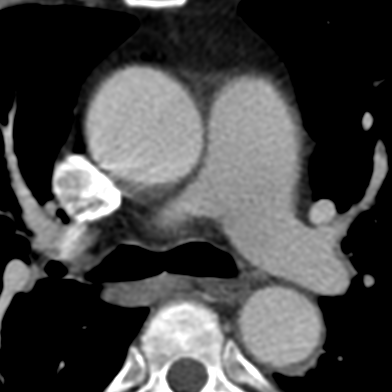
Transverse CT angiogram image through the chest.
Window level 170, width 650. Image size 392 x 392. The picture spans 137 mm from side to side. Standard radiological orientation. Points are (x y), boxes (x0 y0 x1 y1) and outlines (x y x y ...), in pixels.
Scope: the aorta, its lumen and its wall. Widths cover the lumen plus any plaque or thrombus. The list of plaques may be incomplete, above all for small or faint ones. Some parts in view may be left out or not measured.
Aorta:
Ascending aorta outline (127 67 148 67 164 73 187 93 199 112 202 127 199 158 191 170 175 182 141 186 125 178 115 178 92 157 86 131 90 104 102 85): wider than usual, diameter about 41 mm.
Descending aorta outline (269 287 291 289 302 294 316 308 320 320 318 343 312 351 304 359 282 367 260 361 246 347 240 330 240 314): no aneurysm, dissection or stenosis, 28 x 27 mm. Patent lumen: about 270 HU.
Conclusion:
Mild dilatation of the ascending aorta.